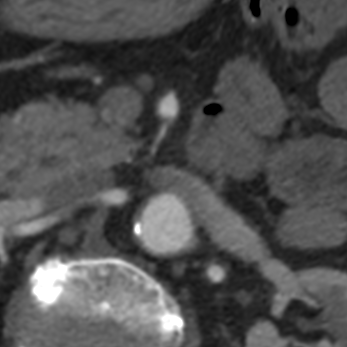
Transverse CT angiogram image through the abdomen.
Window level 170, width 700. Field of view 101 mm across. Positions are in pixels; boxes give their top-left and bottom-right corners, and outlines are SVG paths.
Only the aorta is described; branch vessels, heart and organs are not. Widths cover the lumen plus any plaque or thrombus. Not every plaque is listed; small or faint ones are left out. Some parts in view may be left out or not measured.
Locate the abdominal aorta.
x1=132 y1=194 x2=189 y2=251.
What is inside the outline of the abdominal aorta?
Contrast-filled lumen: near 280 HU. Non-calcified wall material: (x=139, y=213), on the right anterior side. Calcified plaque: (x=137, y=229), on the right side.
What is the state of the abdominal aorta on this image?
No aneurysm, dissection or stenosis.
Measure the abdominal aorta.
Diameter about 17 mm.